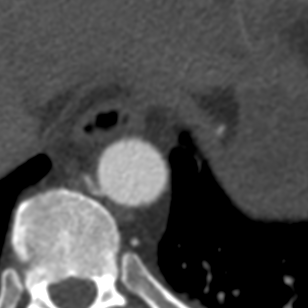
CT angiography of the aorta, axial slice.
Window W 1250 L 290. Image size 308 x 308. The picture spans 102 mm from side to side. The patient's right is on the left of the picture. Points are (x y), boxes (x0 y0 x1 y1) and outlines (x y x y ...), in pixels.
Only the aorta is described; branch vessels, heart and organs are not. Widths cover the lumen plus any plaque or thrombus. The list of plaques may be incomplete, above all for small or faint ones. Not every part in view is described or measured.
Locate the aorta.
Outline (125 137 137 137 149 143 164 162 164 189 150 203 121 205 97 189 101 153 111 143).
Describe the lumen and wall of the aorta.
Lumen: near 570 HU.
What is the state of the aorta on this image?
Unremarkable.
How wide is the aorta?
Measuring 24 by 23 mm.